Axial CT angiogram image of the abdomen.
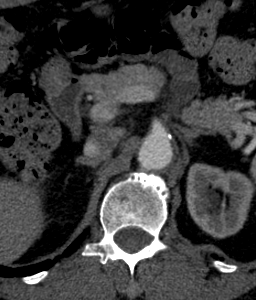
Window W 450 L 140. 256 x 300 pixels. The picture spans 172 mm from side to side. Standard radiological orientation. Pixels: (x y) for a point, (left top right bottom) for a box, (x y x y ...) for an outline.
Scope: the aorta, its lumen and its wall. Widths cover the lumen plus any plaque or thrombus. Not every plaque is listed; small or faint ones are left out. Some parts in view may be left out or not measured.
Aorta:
Abdominal aorta outline (149 135 161 135 169 138 171 148 170 160 161 168 146 169 139 160 140 149): no aneurysm, dissection or stenosis, measuring 25 by 22 mm. Contrast-filled lumen: near 200 HU.
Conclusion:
No aneurysm, dissection or stenosis here.